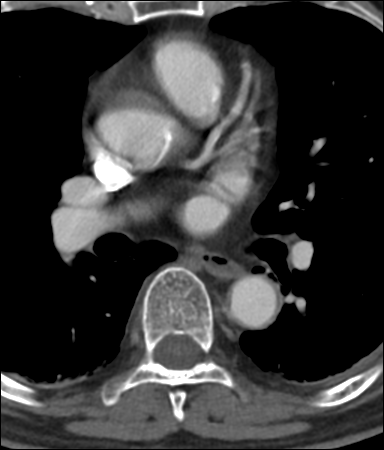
Axial CT angiogram image of the chest.
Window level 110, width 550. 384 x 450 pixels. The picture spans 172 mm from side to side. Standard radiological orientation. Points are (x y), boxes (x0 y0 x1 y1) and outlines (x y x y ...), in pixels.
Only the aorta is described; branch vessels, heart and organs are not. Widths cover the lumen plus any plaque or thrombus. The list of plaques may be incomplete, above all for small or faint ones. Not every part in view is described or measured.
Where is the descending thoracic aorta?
(228 278 279 329).
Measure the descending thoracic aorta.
23 x 23 mm.
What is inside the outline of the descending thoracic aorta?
Patent lumen: outline (247 278 260 278 272 288 275 296 273 313 267 320 256 325 245 323 234 315 231 308 234 288).
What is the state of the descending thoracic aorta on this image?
No aneurysm, dissection or stenosis.